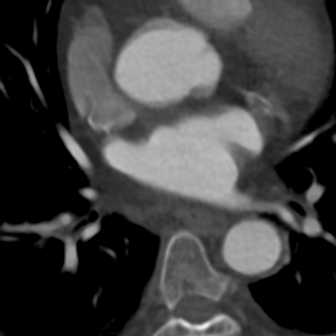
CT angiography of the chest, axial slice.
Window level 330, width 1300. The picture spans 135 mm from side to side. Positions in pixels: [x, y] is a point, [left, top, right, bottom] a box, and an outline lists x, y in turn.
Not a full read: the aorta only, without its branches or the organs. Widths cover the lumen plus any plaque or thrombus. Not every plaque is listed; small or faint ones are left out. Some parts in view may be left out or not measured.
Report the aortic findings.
Ascending aorta [115, 19, 216, 106]: single lumen, without dissection or stenosis; this cut does not show the true width, short axis about 34 mm (oblique cut). Contrast-filled lumen: near 540 HU.
Descending thoracic aorta [224, 220, 281, 274]: no aneurysm, dissection or stenosis, about 23 mm across.